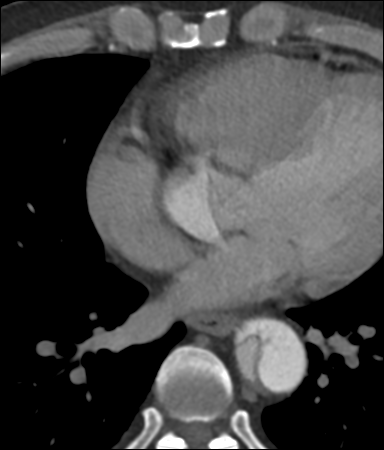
CT angiogram of the chest, axial slice.
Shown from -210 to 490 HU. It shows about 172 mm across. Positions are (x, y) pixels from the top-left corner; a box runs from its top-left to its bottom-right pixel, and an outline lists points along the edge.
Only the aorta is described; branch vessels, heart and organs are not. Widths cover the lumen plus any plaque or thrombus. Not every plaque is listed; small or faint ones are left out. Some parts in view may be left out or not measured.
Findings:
Descending aorta (237, 318)-(305, 392): dissection, 36 x 29 mm. True lumen: outline (249, 338) (254, 338) (257, 342) (252, 365) (253, 379) (246, 377) (237, 357) (237, 348), on the right side. False lumen: (281, 364), about 310 HU. Non-calcified wall material: (257, 384), on the posterior side.
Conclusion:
Dissection of the descending aorta.